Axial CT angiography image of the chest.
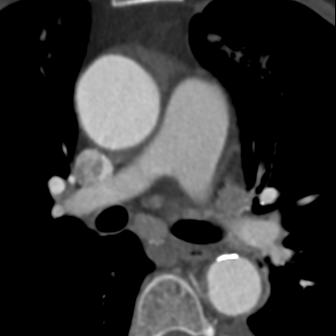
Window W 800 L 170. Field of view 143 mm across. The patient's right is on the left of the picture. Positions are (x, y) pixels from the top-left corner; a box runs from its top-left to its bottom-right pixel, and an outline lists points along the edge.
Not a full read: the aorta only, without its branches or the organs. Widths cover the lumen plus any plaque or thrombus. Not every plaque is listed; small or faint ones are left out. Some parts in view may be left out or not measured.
Aorta:
Ascending aorta (77, 55)-(158, 149): borderline calibre; not dissected or narrowed, about 37 mm across.
Descending thoracic aorta (208, 254)-(259, 315): single lumen, without aneurysm or stenosis, 27 x 22 mm. Wall calcification: (225, 257), along the anterior wall.
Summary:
Borderline calibre of the ascending aorta. Atherosclerosis, with calcified plaque.